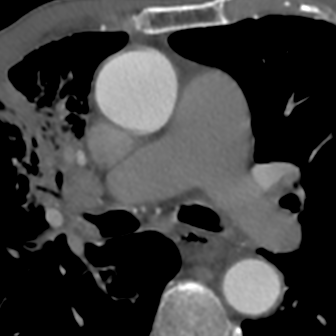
Axial CT angiography image of the chest.
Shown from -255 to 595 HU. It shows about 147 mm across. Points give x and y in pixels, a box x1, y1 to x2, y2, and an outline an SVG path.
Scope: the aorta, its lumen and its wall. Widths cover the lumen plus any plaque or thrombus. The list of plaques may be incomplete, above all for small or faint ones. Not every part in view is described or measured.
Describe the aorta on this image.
Ascending aorta: x1=97 y1=51 x2=175 y2=130
- finding: borderline in width, below aneurysm size; no dissection or stenosis
- size: 35 x 34 mm
- patent lumen: near 350 HU
Descending aorta: x1=225 y1=261 x2=278 y2=313
- finding: single lumen, without aneurysm or stenosis
- size: measuring 24 by 23 mm
- patent lumen: about 360 HU